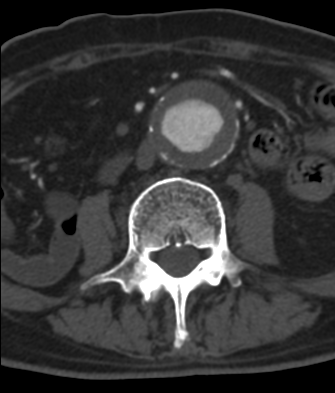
CT angiography of the abdomen, axial slice.
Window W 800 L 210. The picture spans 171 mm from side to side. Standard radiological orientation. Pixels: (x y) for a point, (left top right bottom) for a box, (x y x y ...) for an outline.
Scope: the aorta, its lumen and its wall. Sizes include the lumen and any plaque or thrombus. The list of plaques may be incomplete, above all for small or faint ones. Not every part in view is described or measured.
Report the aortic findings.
Abdominal aorta: outline (183 83 209 83 223 90 232 103 236 119 243 125 241 138 233 146 231 156 219 167 211 168 207 165 184 167 174 164 166 160 152 142 149 132 149 117 152 107 168 89)
- finding: aneurysmal dilatation
- size: 48 x 44 mm
- contrast-filled lumen: (191 126)
- non-calcified plaque or thrombus: outline (183 83 217 86 230 99 235 114 235 135 227 151 200 167 184 167 173 156 162 156 151 138 152 132 161 132 181 151 199 152 220 130 223 120 219 112 199 100 169 108 160 130 155 122 149 123 160 96), near 40 HU